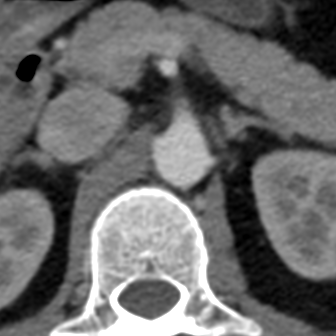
CT angiography of the abdomen, axial slice.
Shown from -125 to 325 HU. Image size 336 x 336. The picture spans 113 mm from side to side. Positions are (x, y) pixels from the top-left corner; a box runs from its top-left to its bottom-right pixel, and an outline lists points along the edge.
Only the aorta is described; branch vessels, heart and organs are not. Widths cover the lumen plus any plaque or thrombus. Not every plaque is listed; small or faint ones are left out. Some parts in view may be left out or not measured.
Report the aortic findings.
Abdominal aorta: (153, 125)-(210, 186)
- finding: unremarkable
- size: diameter about 20 mm
- patent lumen: about 200 HU